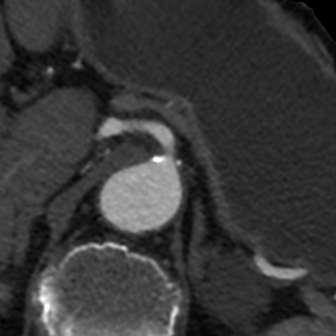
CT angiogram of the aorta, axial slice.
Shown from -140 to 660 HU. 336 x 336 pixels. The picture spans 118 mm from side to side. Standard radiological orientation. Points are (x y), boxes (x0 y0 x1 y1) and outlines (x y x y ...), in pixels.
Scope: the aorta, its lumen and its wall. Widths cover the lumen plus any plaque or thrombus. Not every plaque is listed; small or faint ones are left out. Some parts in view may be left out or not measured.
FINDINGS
Aorta outline (151 156 169 156 177 164 181 189 179 204 159 226 146 229 120 227 105 216 101 208 101 192 113 175 136 167): not aneurysmal, dissected or narrowed, about 23 mm wide, cut at a slant. Patent lumen: near 360 HU. Calcified plaque: (156 159), on the anterior side.
Impression:
No aneurysm, dissection or stenosis here. Atherosclerosis, with aortic wall calcification.